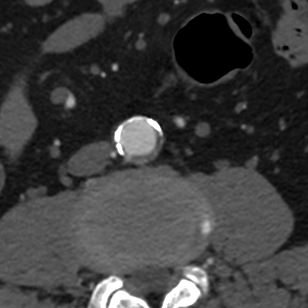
Transverse CT angiogram image through the abdomen.
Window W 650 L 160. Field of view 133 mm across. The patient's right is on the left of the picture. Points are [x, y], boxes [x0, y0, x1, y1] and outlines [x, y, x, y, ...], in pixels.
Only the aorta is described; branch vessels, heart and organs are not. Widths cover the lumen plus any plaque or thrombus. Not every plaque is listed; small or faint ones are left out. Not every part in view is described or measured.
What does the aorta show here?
Abdominal aorta outline [133, 117, 151, 120, 159, 128, 159, 137, 148, 151, 119, 153, 115, 145, 115, 131]: not aneurysmal, dissected or narrowed, short axis about 16 mm (oblique cut). Patent lumen: outline [136, 119, 155, 132, 154, 142, 148, 151, 129, 153, 121, 144, 121, 131, 127, 123], near 270 HU. Calcified plaque: [117, 135], on the right side; [154, 124], along the left anterior wall.